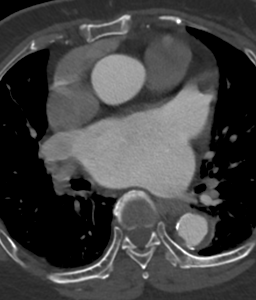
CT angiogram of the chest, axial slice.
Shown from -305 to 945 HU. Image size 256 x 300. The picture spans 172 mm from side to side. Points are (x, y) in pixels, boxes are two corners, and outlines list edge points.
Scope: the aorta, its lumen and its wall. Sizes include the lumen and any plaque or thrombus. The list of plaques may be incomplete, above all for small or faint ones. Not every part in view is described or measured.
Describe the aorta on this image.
Proximal ascending aorta outline (109, 55) (130, 57) (138, 61) (144, 68) (144, 80) (140, 88) (131, 97) (118, 103) (107, 103) (102, 100) (96, 93) (92, 83) (92, 72) (95, 65) (101, 59): no dissection or stenosis seen; the true width is hard to judge on this cut, short axis about 32 mm (oblique cut).
Descending thoracic aorta outline (187, 212) (195, 212) (204, 216) (211, 225) (210, 236) (194, 248) (186, 246) (175, 230) (177, 221): single lumen, without aneurysm or stenosis, measuring 24 by 23 mm. Contrast-filled lumen: outline (196, 214) (205, 219) (207, 230) (197, 244) (187, 243) (180, 236) (178, 231) (180, 222) (184, 217). Non-calcified wall material: (208, 235), on the left side, about 50 HU. Wall calcification: (177, 226), along the right anterior wall.